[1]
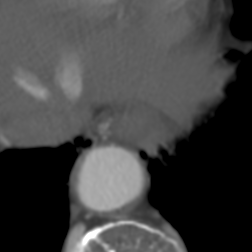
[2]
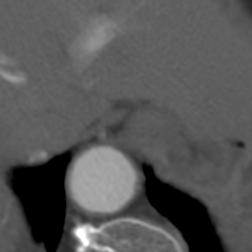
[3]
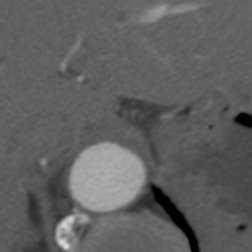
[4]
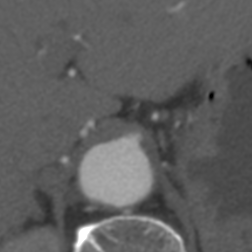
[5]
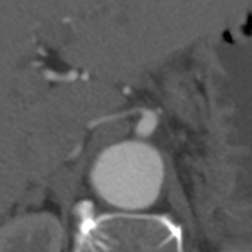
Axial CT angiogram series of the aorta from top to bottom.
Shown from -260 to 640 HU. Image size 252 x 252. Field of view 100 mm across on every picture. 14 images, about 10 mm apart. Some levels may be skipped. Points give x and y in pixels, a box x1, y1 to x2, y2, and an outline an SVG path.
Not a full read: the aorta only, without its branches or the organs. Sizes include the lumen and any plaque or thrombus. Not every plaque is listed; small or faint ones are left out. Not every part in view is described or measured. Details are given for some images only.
Image 5. Aorta x1=92 y1=142 x2=162 y2=209: mild dilatation, diameter about 28 mm.
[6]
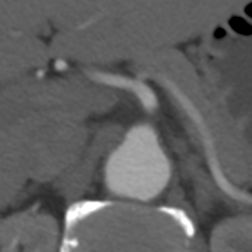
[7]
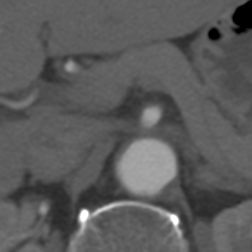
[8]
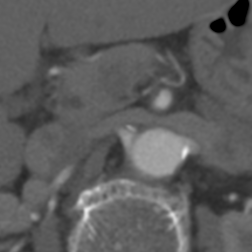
Image 8. Abdominal aorta x1=126 y1=129 x2=189 y2=182: not aneurysmal, dissected or narrowed, about 23 mm across. Lumen: (x=156, y=152). Non-calcified wall material: (x=146, y=178), along the right posterior wall. Calcified plaque: (x=184, y=152), along the left wall.
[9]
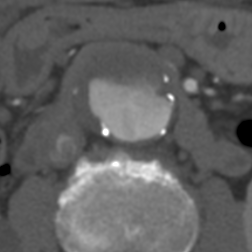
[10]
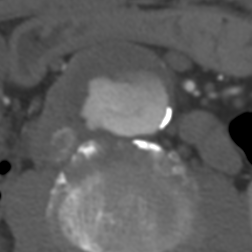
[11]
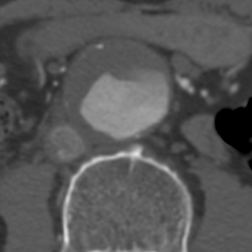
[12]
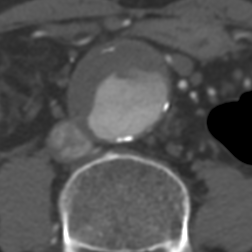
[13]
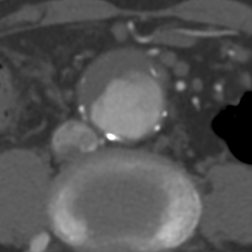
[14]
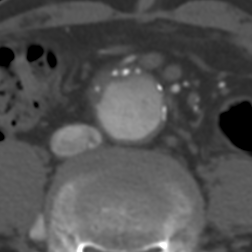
Image 9. Abdominal aorta x1=79 y1=54 x2=171 y2=139: aneurysmal, about 36 mm across. Lumen: (x=135, y=114), along the posterior wall. Non-calcified wall material: (x=127, y=70), along the anterior wall. Calcified plaque: (x=105, y=132), along the right posterior wall.
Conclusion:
Aneurysm of the abdominal aorta, seen from images 9 to 14, widest on image 10 (short axis about 40 mm). Mild dilatation of the aorta, seen from images 3 to 5. Calcified plaque and non-calcified plaque or thrombus.